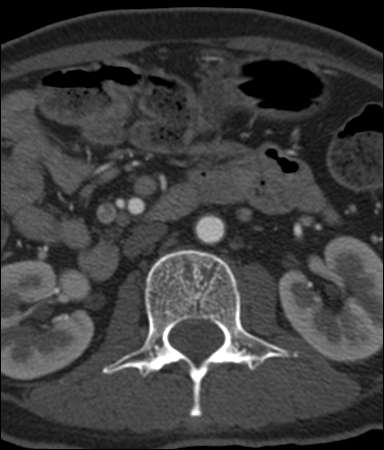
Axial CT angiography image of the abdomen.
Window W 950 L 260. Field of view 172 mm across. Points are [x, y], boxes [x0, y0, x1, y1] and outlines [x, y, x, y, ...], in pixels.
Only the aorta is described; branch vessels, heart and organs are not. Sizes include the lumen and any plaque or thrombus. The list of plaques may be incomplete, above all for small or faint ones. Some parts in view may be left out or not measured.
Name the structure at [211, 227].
Contrast-filled lumen of the abdominal aorta.
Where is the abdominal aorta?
Outline [204, 218, 217, 218, 222, 223, 222, 233, 217, 240, 204, 240, 198, 236, 198, 224].
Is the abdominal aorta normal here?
Single lumen, without aneurysm or stenosis.
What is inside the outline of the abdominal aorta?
Contrast-filled lumen: near 410 HU.
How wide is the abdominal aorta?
12 x 10 mm.